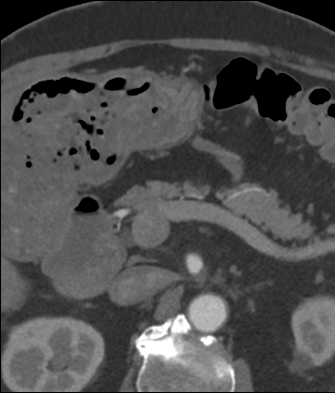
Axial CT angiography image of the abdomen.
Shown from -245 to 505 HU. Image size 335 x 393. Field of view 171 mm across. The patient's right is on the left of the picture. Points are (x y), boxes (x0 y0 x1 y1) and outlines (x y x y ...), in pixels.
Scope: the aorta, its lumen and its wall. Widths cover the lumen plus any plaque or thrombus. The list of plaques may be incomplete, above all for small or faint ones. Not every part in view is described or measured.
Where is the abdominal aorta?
(190 296 224 329).
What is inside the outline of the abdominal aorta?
Patent lumen: near 280 HU.
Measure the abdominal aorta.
Diameter about 18 mm.
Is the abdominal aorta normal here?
Single lumen, without aneurysm or stenosis.